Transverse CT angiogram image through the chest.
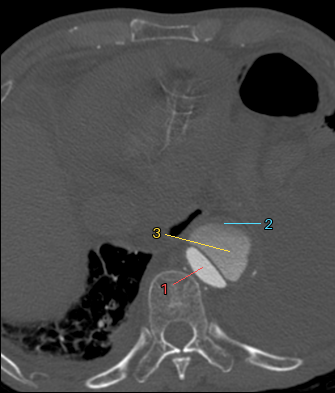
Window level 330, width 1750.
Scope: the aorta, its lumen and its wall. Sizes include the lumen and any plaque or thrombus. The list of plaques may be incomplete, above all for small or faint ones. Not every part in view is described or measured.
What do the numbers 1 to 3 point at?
1. True lumen of the descending thoracic aorta.
2. Non-calcified plaque or thrombus in the descending thoracic aorta.
3. False lumen of the descending thoracic aorta.
Dissection of the descending thoracic aorta.